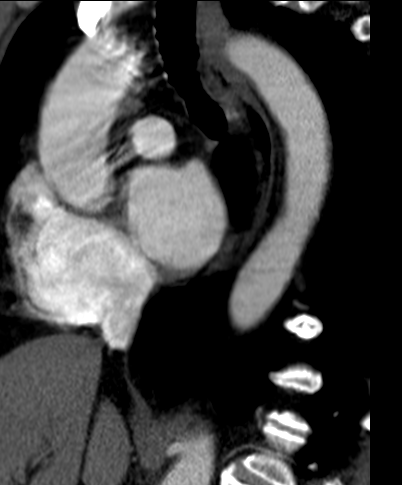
Oblique sagittal (candy-cane) CT angiogram reformat of the thoracic aorta.
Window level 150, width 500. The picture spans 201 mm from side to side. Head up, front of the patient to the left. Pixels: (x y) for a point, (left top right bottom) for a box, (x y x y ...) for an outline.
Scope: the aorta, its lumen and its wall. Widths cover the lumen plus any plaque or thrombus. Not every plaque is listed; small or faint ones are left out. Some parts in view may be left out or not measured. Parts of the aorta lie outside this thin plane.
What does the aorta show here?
Ascending aorta outline (87 38 114 38 119 43 126 43 134 53 142 53 137 65 140 73 134 75 117 101 105 133 105 143 99 150 105 156 103 163 109 168 106 189 57 189 44 176 41 162 43 110 60 72): no aneurysm, dissection or stenosis, greatest width here about 33 mm. Wall calcification: (129 67).
Descending thoracic aorta outline (244 38 280 52 310 88 322 117 325 167 317 206 307 220 304 244 290 279 283 281 276 296 247 324 237 321 234 293 268 236 286 221 292 181 290 153 277 115 251 75 230 58 230 43): not aneurysmal, dissected or narrowed, up to about 21 mm wide on this picture. Non-calcified plaque or thrombus: (285 135), near 90 HU.
Aorta outline (205 436 209 441 207 449 210 457 207 483 167 484 171 471 176 468 184 456 180 445 183 442 194 440 197 442): not aneurysmal, dissected or narrowed, only partly in this plane.